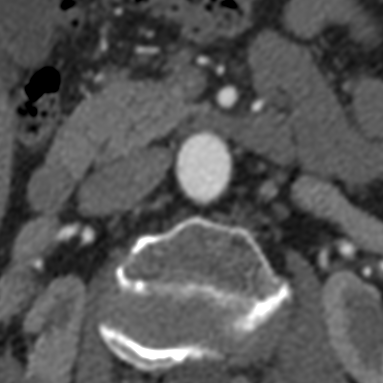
Axial CT angiogram image of the abdomen.
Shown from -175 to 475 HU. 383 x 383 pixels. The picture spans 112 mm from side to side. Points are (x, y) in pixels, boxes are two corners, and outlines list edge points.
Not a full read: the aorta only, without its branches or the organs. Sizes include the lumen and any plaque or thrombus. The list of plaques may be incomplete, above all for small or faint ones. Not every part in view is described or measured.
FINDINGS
Abdominal aorta (179, 134)-(229, 198): no aneurysm, dissection or stenosis, short axis about 15 mm (oblique cut).
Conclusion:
No aneurysm, dissection or stenosis here.